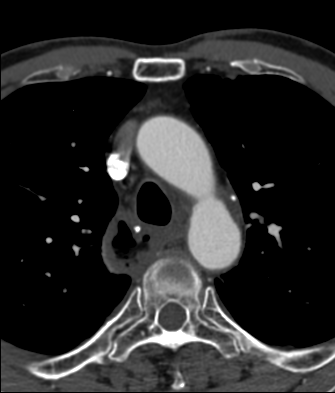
CT angiography of the upper chest, axial slice.
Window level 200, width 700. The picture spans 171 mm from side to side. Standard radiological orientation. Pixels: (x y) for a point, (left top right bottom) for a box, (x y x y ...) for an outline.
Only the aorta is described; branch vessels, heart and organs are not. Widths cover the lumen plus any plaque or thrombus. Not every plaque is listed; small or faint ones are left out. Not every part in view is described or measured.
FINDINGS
Aortic arch outline (154 117 171 117 185 123 199 136 207 149 214 180 214 196 223 203 235 223 240 237 239 252 228 265 222 268 206 268 194 257 189 248 190 219 197 200 185 190 165 180 140 156 136 138 140 127): no aneurysm, dissection or stenosis, seen along its length, about 29 mm in width. Patent lumen: about 350 HU.
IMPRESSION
No aneurysm, dissection or stenosis here.